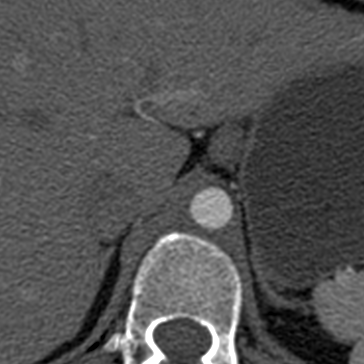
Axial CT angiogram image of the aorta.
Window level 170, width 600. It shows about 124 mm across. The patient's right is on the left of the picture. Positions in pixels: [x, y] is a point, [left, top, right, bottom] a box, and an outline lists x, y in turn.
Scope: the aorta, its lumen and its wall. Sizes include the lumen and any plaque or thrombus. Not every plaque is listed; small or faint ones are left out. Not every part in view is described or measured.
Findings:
Aorta [189, 188, 232, 228]: not aneurysmal, dissected or narrowed, diameter about 14 mm.
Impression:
No aneurysm, dissection or stenosis here.